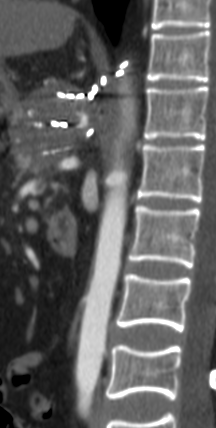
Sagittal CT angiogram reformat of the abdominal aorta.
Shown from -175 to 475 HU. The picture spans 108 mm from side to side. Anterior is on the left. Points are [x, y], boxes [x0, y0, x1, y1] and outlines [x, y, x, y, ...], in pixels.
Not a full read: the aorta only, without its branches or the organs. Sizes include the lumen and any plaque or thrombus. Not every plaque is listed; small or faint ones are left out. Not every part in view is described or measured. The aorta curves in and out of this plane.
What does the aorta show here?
[{"segment": "abdominal aorta", "location": "outline [116, 166, 120, 166, 125, 175, 124, 224, 116, 279, 106, 321, 104, 351, 93, 387, 78, 387, 78, 352, 86, 309, 86, 296, 94, 276, 106, 203, 113, 189, 106, 183, 106, 178]", "finding": "unremarkable", "size": "up to about 12 mm wide on this picture"}]